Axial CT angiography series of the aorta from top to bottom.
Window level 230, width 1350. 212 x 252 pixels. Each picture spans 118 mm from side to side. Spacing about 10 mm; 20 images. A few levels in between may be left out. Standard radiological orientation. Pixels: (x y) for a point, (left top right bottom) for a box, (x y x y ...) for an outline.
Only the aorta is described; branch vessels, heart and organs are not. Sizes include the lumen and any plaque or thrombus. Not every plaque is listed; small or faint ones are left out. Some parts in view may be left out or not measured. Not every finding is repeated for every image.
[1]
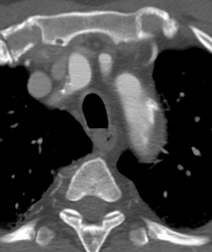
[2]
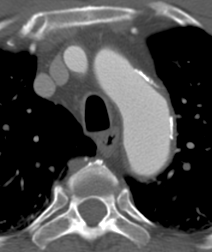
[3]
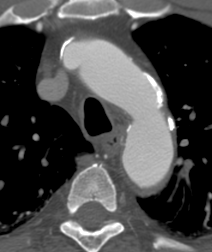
Image 3. Aortic arch outline (70 38 102 39 135 65 147 66 155 74 163 92 162 109 174 121 167 178 156 190 140 192 128 183 122 154 130 114 97 95 76 70 60 59): single lumen, without aneurysm or stenosis, seen along its length, about 27 mm in width. Non-calcified wall material: (149 189). Calcified plaque: (129 127); (152 81); (170 121).
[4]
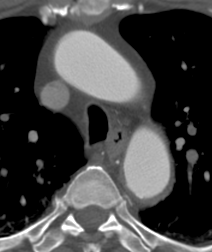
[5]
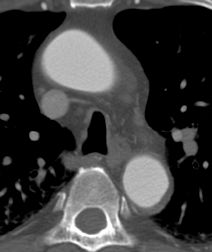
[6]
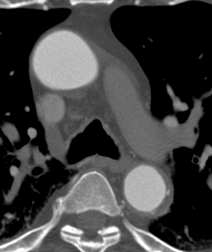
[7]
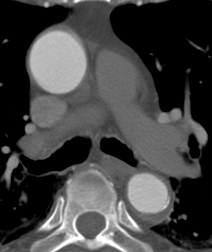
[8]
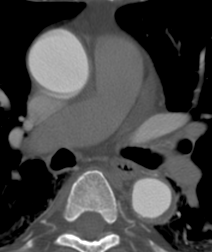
Image 4. Ascending aorta outline (72 31 91 32 101 38 124 59 133 60 136 63 135 75 138 80 138 89 134 97 125 101 101 99 67 82 60 75 50 60 50 53 55 43): no aneurysm, dissection or stenosis, cut lengthwise, about 30 mm wide. Descending thoracic aorta outline (141 128 155 133 165 146 167 154 168 184 165 191 153 199 138 199 131 196 126 191 121 178 121 167 125 161 128 146 133 135): not aneurysmal, dissected or narrowed, short axis about 27 mm (oblique cut).
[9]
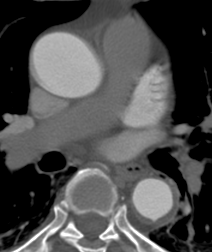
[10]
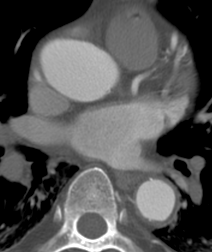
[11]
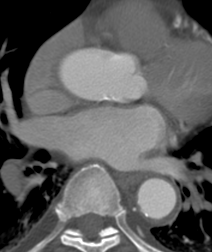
Image 11. Descending thoracic aorta outline (149 179 166 181 174 191 175 201 172 209 160 218 146 218 137 206 139 189): no aneurysm, dissection or stenosis, about 22 mm across. Calcified plaque: (146 214), along the right posterior wall.
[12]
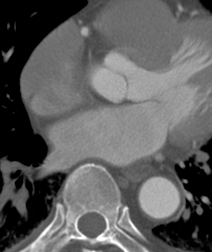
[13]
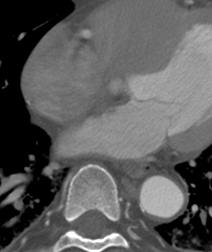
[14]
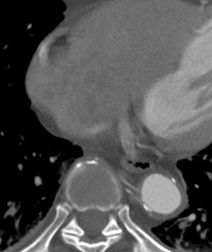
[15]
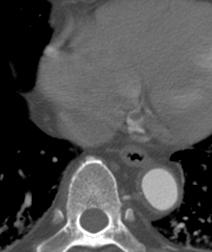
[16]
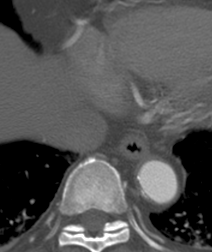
Image 12. Descending thoracic aorta outline (151 178 166 179 178 192 177 206 171 214 162 218 155 218 148 214 139 202 140 190): not aneurysmal, dissected or narrowed, diameter about 22 mm.
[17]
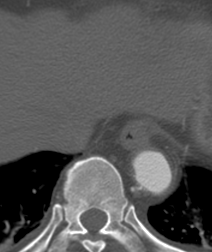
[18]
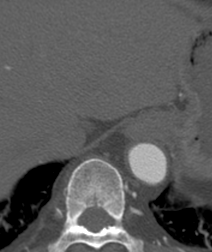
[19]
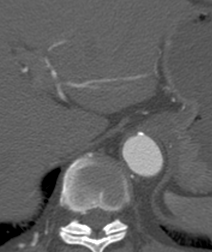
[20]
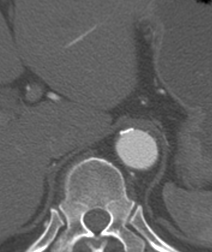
Image 17. Descending thoracic aorta outline (144 151 159 152 171 168 171 179 159 192 147 193 142 191 132 180 132 163): not aneurysmal, dissected or narrowed, diameter about 23 mm. Non-calcified wall material: (133 172), on the right side.
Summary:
Borderline calibre of the proximal ascending aorta, seen on image 8. No dissection or stenosis on these images. Atherosclerosis, with calcified plaque and non-calcified plaque or thrombus.